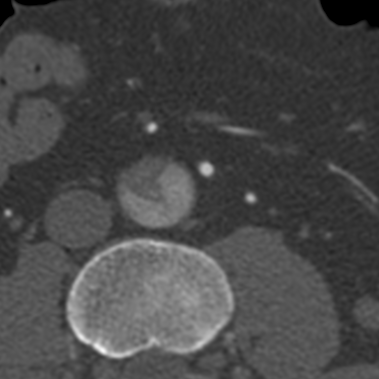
Transverse CT angiography image through the abdomen.
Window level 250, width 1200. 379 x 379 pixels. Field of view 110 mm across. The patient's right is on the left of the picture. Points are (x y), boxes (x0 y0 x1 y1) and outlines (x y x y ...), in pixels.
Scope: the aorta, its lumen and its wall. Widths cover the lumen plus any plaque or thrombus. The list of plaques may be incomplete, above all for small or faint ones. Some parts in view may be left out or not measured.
FINDINGS
Abdominal aorta outline (149 160 174 164 191 183 189 209 169 226 145 226 121 202 121 185 142 162): dissection, diameter about 20 mm. True lumen: (175 191), along the left wall. Non-calcified wall material: outline (149 160 163 160 167 166 157 178 159 191 149 189 147 196 138 196 126 186 128 176), along the right anterior wall, near 70 HU.
IMPRESSION
Dissection of the abdominal aorta.